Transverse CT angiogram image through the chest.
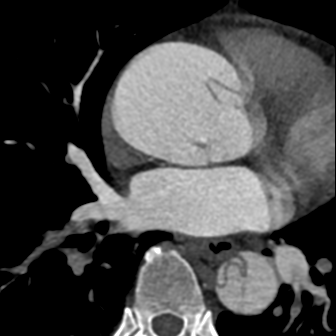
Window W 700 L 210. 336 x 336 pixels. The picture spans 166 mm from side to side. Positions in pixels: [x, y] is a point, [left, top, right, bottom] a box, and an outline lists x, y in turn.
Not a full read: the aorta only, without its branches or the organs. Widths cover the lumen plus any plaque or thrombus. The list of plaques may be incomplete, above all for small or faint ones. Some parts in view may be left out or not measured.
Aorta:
Proximal ascending aorta [111, 42, 266, 165]: dissection, with two lumens, 77 x 61 mm. True lumen: [235, 132], on the left side, about 340 HU. False lumen: [160, 104], on the right side, near 350 HU.
Descending thoracic aorta [217, 251, 278, 313]: dissection, with two lumens, 31 x 30 mm. True lumen: [220, 281], on the right side; [235, 260], on the right anterior side; [246, 254], on the anterior side. False lumen: [251, 292], near 290 HU.
IMPRESSION
Dissection of the proximal ascending aorta and descending thoracic aorta. The ascending aorta is involved: Stanford type A.